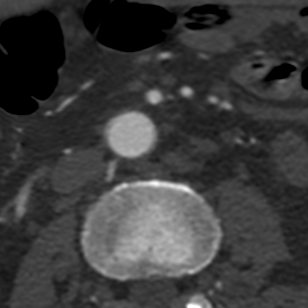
Transverse CT angiography image through the abdomen.
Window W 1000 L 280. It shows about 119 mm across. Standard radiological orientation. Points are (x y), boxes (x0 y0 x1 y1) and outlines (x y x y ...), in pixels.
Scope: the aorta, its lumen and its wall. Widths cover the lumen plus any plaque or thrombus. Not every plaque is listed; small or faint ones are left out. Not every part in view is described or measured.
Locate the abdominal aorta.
(109 113 151 155).
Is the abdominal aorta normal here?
No aneurysm, dissection or stenosis.
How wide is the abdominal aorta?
About 17 mm across.
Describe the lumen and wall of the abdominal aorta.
Lumen: about 420 HU.